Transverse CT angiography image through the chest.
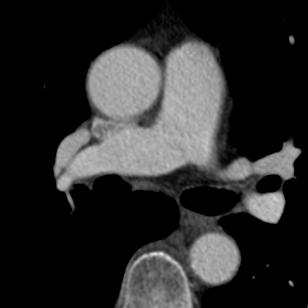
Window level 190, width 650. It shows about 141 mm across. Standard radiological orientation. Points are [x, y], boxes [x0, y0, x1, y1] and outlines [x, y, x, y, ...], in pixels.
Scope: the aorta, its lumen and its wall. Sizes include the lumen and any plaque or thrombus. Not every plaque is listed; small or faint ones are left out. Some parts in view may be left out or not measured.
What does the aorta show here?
Ascending aorta [88, 47, 160, 120]: no aneurysm, dissection or stenosis, diameter about 33 mm.
Descending aorta [190, 233, 238, 283]: not aneurysmal, dissected or narrowed, diameter about 23 mm.